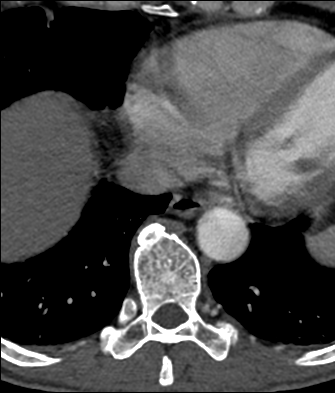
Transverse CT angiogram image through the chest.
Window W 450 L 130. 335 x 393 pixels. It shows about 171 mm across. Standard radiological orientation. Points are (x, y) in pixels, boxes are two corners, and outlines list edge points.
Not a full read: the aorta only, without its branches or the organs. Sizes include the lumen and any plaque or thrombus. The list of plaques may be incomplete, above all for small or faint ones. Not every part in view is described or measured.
Findings:
Descending aorta (198, 206)-(247, 260): no aneurysm, dissection or stenosis, diameter about 27 mm. Contrast-filled lumen: near 220 HU.
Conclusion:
No aneurysm, dissection or stenosis here.